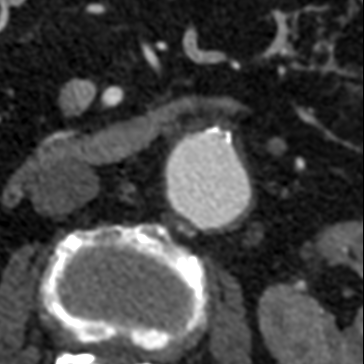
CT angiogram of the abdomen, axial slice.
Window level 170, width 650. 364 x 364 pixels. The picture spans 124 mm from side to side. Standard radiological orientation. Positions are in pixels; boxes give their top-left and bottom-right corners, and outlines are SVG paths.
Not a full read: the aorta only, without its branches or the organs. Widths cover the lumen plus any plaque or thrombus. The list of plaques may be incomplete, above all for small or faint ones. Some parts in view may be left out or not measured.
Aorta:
Abdominal aorta x1=167 y1=128 x2=248 y2=227: aneurysm, 34 x 27 mm. Calcified plaque: (x=215, y=130), along the anterior wall.
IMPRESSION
Aneurysm of the abdominal aorta. Aortic wall calcification.